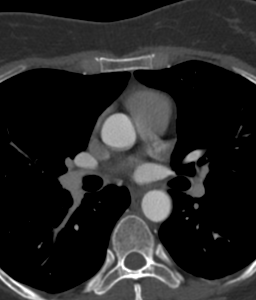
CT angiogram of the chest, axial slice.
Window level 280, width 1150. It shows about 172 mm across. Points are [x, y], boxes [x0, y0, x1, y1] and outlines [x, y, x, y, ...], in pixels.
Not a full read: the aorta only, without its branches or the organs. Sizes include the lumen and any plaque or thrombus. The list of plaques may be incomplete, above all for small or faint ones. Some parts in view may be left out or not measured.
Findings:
Ascending aorta [101, 114, 135, 148]: normal, about 24 mm across. Lumen: near 480 HU.
Descending aorta [142, 190, 170, 221]: unremarkable, about 21 mm across. Lumen: about 500 HU.
Summary:
Normal aorta here.